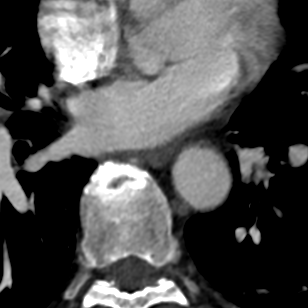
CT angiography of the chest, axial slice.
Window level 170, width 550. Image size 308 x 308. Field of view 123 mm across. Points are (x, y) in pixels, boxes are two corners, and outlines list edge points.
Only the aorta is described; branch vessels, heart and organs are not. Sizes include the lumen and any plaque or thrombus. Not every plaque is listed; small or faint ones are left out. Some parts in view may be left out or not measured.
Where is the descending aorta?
Outline (186, 151) (210, 152) (226, 161) (231, 173) (231, 188) (222, 202) (195, 205) (175, 197) (171, 191) (170, 169) (178, 156).
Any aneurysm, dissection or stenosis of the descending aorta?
No aneurysm, dissection or stenosis.
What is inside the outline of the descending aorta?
Patent lumen: near 230 HU.
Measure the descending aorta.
26 x 22 mm.